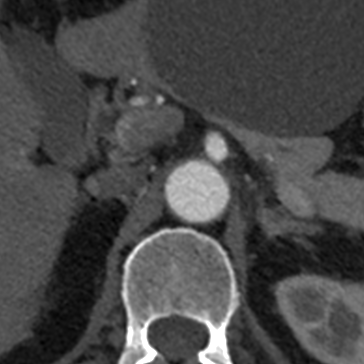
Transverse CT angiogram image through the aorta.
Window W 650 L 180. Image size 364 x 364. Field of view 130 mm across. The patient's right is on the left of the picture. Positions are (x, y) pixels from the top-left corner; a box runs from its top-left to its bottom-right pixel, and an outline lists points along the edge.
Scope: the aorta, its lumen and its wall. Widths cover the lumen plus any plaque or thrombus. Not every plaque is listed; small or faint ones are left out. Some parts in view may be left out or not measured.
Findings:
Aorta (167, 165)-(228, 220): no aneurysm, dissection or stenosis, 22 x 20 mm. Patent lumen: about 310 HU.
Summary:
No aneurysm, dissection or stenosis here.